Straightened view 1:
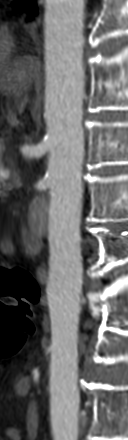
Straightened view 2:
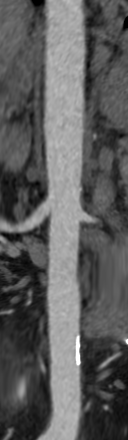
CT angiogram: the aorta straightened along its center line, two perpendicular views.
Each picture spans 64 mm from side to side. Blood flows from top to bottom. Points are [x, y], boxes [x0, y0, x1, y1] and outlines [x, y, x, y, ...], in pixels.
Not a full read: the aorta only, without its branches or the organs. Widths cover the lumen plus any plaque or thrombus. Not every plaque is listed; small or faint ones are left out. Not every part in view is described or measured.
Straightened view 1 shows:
[{"segment": "aorta from the descending thoracic part to the abdominal part", "location": "[37, 0, 84, 439]", "finding": "not aneurysmal, dissected or narrowed", "size": "greatest width here about 20 mm", "calcified plaque": "[46, 137]; [47, 175]"}]
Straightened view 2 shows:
[{"segment": "aorta from the descending thoracic part to the abdominal part", "location": "[39, 0, 86, 439]", "finding": "single lumen, without aneurysm or stenosis", "size": "up to about 19 mm wide on this picture", "calcified plaque": "[77, 357]"}]
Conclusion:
No aneurysm, dissection or stenosis here. Atherosclerosis, with aortic wall calcification.